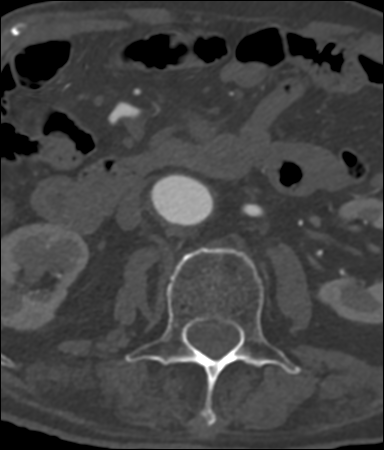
Transverse CT angiography image through the abdomen.
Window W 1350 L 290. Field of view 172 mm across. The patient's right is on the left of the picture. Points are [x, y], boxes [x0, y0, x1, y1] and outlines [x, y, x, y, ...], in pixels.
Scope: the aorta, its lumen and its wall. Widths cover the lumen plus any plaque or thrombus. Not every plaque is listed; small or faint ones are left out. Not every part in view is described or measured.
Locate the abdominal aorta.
[152, 176, 212, 224].
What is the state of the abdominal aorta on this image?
Single lumen, without aneurysm or stenosis.
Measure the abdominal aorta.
Short axis about 22 mm (oblique cut).
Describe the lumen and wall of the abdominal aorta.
Lumen: near 500 HU.